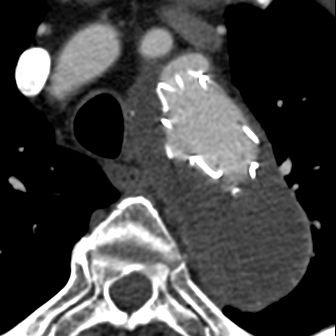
Transverse CT angiogram image through the upper chest.
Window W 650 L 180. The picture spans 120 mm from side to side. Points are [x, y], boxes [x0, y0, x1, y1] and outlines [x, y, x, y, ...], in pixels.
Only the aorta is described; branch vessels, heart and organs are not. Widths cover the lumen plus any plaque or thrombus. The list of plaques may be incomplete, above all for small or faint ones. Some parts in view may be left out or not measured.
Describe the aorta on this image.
Aortic arch [132, 60, 305, 306]: dissected segment, seen along its length, about 42 mm in width. True lumen: outline [185, 60, 208, 63, 206, 72, 187, 73, 206, 92, 211, 81, 223, 90, 256, 144, 232, 190, 217, 166, 195, 153, 178, 160, 164, 146, 173, 122, 163, 92, 179, 94, 185, 83, 160, 74]. Non-calcified wall material: outline [210, 68, 225, 77, 234, 92, 232, 98, 213, 80, 208, 72]; [248, 247]; outline [243, 107, 255, 119, 261, 132, 259, 135, 248, 124, 241, 111]. Bright stent struts ring the lumen.